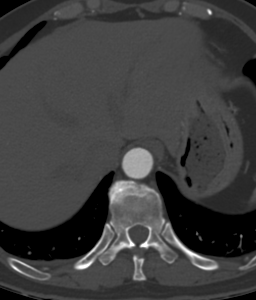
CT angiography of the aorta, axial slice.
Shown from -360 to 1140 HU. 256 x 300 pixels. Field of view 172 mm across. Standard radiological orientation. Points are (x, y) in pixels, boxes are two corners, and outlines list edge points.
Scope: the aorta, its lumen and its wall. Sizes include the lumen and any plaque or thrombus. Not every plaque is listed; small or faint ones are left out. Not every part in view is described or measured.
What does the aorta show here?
[{"segment": "aorta", "location": "(122, 148)-(152, 178)", "finding": "single lumen, without aneurysm or stenosis", "size": "about 21 mm across"}]